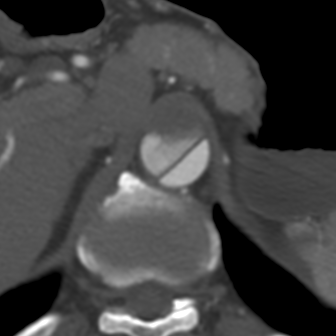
CT angiogram of the aorta, axial slice.
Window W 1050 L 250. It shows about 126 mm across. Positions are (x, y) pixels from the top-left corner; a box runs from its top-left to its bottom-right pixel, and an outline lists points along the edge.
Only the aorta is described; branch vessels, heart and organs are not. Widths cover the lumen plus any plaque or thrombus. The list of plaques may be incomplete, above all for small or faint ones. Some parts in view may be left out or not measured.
FINDINGS
Aorta (141, 111)-(208, 187): dissection, 29 x 25 mm. True lumen: (190, 167), along the left posterior wall, near 440 HU. False lumen: outline (146, 136) (158, 136) (165, 145) (181, 141) (190, 141) (191, 144) (163, 171) (154, 174) (141, 156) (141, 145), on the right side, about 350 HU. Non-calcified plaque or thrombus: (176, 126), along the anterior wall.
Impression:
Dissection of the aorta.